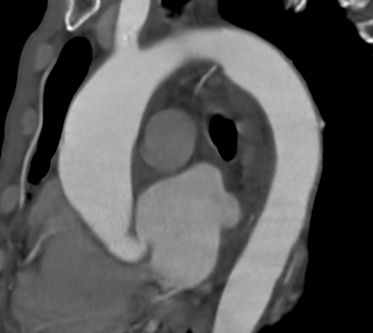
Oblique sagittal (candy-cane) CT angiography reformat of the thoracic aorta.
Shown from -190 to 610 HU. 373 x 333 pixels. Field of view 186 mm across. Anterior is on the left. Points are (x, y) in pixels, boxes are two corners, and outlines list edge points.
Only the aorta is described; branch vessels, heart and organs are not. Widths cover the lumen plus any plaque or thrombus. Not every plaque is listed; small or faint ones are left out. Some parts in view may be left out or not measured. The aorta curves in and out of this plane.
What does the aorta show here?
[{"segment": "aorta from the ascending part to the descending thoracic part", "location": "outline (222, 28) (263, 42) (283, 59) (308, 98) (317, 133) (317, 164) (300, 226) (249, 332) (215, 332) (216, 313) (265, 211) (278, 154) (262, 103) (218, 59) (191, 51) (158, 80) (132, 140) (127, 186) (65, 189) (60, 176) (71, 105) (117, 47) (135, 40) (143, 52)", "finding": "borderline calibre in the ascending part; not dissected or narrowed", "size": "up to about 35 mm wide on this picture"}]